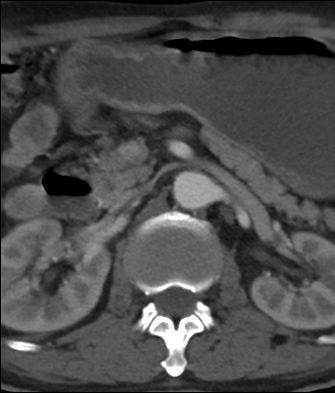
Axial CT angiography image of the abdomen.
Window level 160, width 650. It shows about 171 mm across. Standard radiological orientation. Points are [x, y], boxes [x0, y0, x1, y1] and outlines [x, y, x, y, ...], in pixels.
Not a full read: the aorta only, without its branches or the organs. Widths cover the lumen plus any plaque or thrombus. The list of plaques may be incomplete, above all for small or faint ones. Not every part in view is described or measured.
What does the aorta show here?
Abdominal aorta: [174, 173, 222, 207]
- finding: not aneurysmal, dissected or narrowed
- size: short axis about 18 mm (oblique cut)